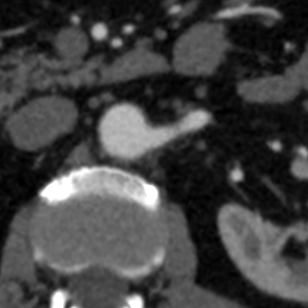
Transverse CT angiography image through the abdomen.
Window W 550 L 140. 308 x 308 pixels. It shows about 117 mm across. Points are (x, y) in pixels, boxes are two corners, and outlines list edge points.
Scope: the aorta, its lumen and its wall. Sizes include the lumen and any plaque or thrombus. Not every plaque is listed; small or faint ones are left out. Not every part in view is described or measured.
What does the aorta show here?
Abdominal aorta (102, 107)-(156, 156): no aneurysm, dissection or stenosis, measuring 21 by 18 mm. Contrast-filled lumen: near 250 HU.